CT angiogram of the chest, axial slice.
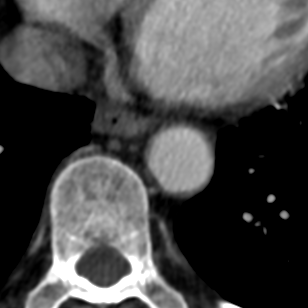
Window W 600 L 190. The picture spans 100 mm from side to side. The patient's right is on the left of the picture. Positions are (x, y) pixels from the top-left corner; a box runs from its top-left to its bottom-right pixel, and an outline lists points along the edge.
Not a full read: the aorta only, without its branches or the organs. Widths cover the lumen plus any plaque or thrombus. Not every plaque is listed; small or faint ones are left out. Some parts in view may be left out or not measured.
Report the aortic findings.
Descending thoracic aorta: (143, 126)-(211, 193)
- finding: single lumen, without aneurysm or stenosis
- size: about 22 mm across